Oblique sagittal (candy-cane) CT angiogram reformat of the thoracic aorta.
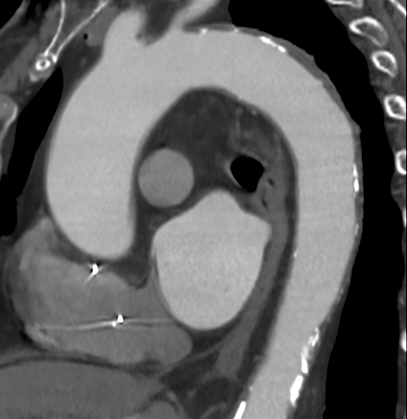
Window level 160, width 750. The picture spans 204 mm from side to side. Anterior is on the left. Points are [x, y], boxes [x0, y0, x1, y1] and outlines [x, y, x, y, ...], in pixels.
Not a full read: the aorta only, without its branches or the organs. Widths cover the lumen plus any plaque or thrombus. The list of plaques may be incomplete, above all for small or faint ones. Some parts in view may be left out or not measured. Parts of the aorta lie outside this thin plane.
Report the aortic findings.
[{"segment": "aorta from the ascending part to the diaphragm", "location": "[47, 27, 360, 418]", "finding": "wider than usual in the ascending part and in the arch", "size": "up to about 41 mm wide on this picture", "non-calcified wall material": "[300, 61], about 60 HU", "wall calcification": "[204, 31]; [237, 418]; [265, 40]; [304, 368]; [356, 185]"}]